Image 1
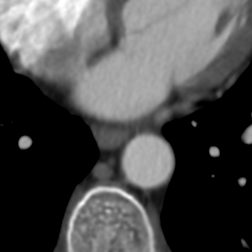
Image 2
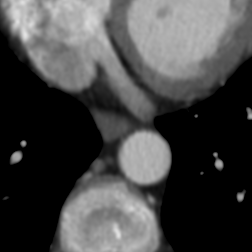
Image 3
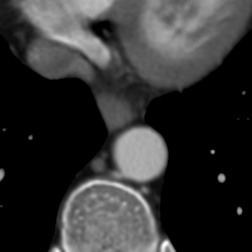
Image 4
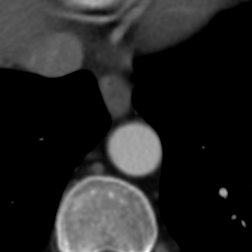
CT angiogram of the aorta, axial stack going downward.
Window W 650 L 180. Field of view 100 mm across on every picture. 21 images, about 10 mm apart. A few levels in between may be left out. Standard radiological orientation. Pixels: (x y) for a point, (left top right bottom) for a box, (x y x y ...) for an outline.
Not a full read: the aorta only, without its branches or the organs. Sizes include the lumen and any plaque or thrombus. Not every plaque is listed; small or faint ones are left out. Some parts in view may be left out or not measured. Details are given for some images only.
Image 2. Descending thoracic aorta outline (136 133 155 134 166 145 167 167 153 181 138 182 131 179 121 164 124 143): normal, about 19 mm across.
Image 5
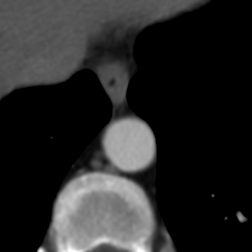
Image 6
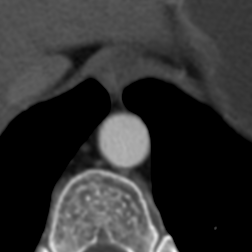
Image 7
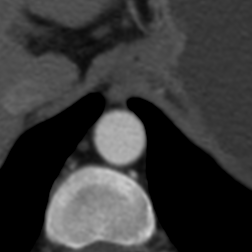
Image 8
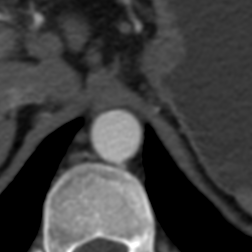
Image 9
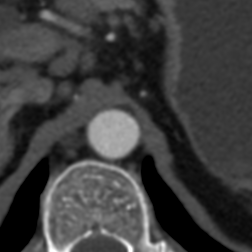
Image 8. Aorta outline (111 111 128 114 139 127 135 149 122 160 106 159 94 145 94 124 103 114): unremarkable, measuring 20 by 18 mm.
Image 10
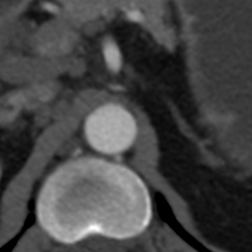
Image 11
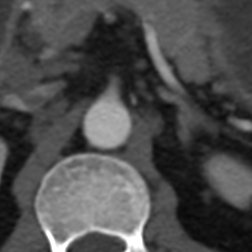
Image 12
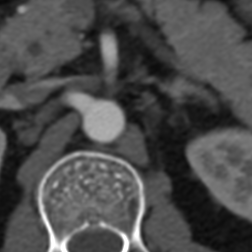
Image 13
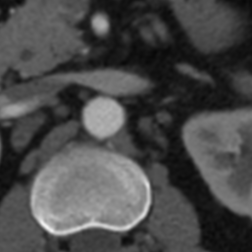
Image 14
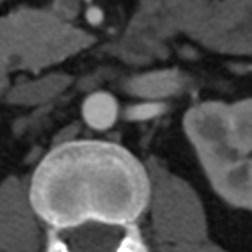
Image 13. Abdominal aorta outline (96 99 110 99 122 111 122 123 108 135 96 135 85 124 85 110): normal, 15 x 14 mm.
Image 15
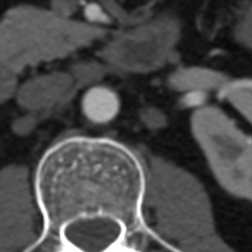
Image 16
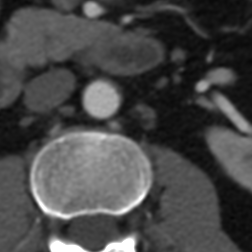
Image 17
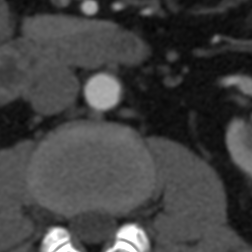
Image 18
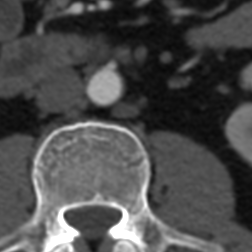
Image 18. Abdominal aorta outline (99 72 111 72 118 79 118 95 108 103 99 103 89 94 91 80): unremarkable, measuring 13 by 12 mm.
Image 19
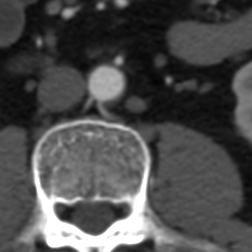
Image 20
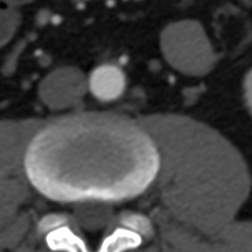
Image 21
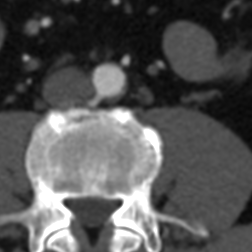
Image 19. Abdominal aorta outline (99 67 116 70 122 76 120 91 110 98 98 98 91 91 91 75): unremarkable, 13 x 13 mm.
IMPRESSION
Normal aorta on these images.